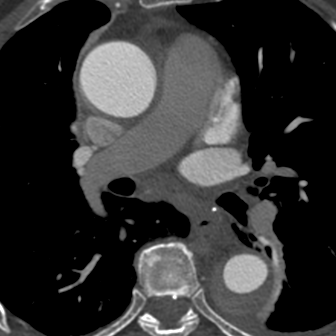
Transverse CT angiogram image through the chest.
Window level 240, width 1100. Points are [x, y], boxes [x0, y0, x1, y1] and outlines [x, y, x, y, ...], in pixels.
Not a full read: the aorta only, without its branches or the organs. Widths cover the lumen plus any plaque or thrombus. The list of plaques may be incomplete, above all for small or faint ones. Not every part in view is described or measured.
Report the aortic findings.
Ascending aorta [80, 43, 155, 117]: no dissection or stenosis seen.
Descending thoracic aorta [210, 251, 272, 312]: non-enhancing thickening of the wall that narrows the lumen. Contrast-filled lumen: outline [240, 255, 253, 255, 266, 265, 266, 275, 263, 281, 250, 291, 235, 291, 225, 283, 224, 269, 227, 263], on the left anterior side, taking 40% of the vessel's area. Wall thickening: [233, 300], along the right posterior wall.